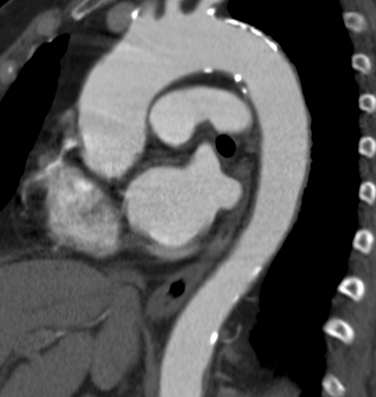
CT angiogram, oblique sagittal view along the aortic arch.
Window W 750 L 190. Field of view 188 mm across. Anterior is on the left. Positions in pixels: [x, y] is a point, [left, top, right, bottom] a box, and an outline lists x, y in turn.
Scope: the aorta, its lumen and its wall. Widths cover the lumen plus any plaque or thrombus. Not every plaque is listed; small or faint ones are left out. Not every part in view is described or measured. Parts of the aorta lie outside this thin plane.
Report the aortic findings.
Aorta from the ascending part to the diaphragm [79, 7, 307, 396]: single lumen, without aneurysm or stenosis, up to about 33 mm wide on this picture. Non-calcified plaque or thrombus: [243, 84]; [251, 213]. Calcified plaque: [207, 70]; [214, 337]; [237, 78]; [256, 270]; [273, 46].